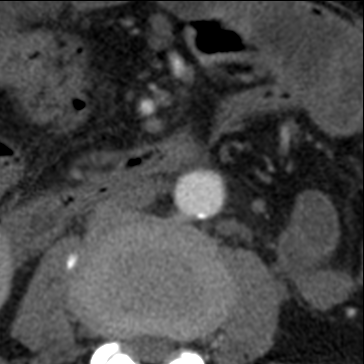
CT angiography of the abdomen, axial slice.
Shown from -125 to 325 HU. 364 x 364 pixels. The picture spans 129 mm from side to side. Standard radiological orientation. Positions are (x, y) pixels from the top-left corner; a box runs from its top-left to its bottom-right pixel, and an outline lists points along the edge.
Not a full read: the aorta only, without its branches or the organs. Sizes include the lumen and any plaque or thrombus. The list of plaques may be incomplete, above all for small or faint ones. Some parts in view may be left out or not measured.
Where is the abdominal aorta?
(176, 173)-(222, 218).
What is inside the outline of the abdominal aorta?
Lumen: near 190 HU. Wall calcification: (201, 215), along the posterior wall.
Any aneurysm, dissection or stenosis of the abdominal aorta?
Single lumen, without aneurysm or stenosis.
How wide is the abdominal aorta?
17 x 16 mm.